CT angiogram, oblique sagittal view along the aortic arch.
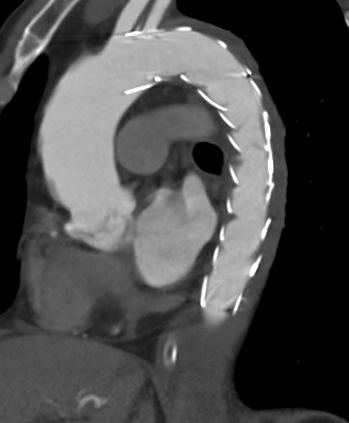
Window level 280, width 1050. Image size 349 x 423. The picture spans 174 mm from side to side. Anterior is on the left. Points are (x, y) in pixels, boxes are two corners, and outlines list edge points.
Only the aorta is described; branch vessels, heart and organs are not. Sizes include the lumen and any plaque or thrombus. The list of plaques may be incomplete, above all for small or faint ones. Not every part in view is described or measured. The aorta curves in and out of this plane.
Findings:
Ascending aorta (39, 47)-(136, 211): borderline in width, below aneurysm size; no dissection or stenosis, up to about 38 mm wide on this picture.
Aorta from the arch to the descending thoracic part outline (183, 18) (242, 41) (277, 110) (285, 151) (283, 225) (226, 359) (226, 422) (184, 421) (180, 402) (186, 335) (200, 313) (231, 207) (226, 193) (232, 135) (220, 111) (226, 107) (183, 80) (157, 82) (136, 97) (106, 49) (91, 50) (106, 45) (114, 25) (165, 25): dissection, greatest width here about 31 mm. True lumen: (160, 55), near 470 HU. False lumen: outline (257, 77) (282, 125) (283, 225) (226, 359) (221, 397) (227, 421) (187, 422) (181, 386) (186, 335) (200, 312) (208, 325) (217, 325) (228, 308) (241, 311) (244, 289) (260, 263) (254, 254) (271, 223) (272, 111) (263, 107); outline (230, 144) (238, 151) (236, 156) (238, 163) (234, 166) (229, 160) (232, 157); outline (183, 18) (192, 18) (213, 25) (242, 41) (254, 59) (256, 74) (253, 75) (252, 71) (239, 61) (222, 40) (195, 31) (187, 24) (174, 25) (176, 21). A stent is in place; its struts show as bright spots around the lumen.
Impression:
Borderline calibre of the ascending aorta. Dissection of the aortic arch and descending thoracic aorta. The ascending aorta is spared: Stanford type B.